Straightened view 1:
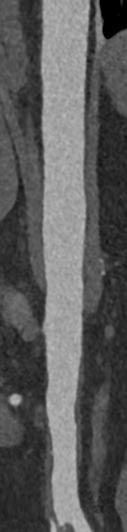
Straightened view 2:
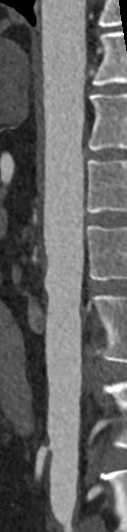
CT angiography: the aorta straightened along its center line, two perpendicular views.
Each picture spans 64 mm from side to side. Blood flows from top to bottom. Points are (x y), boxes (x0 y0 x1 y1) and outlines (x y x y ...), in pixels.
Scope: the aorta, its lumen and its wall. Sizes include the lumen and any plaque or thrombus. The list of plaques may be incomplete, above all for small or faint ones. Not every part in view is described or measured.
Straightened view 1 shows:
Aorta from the descending thoracic part to the abdominal part outline (42 0 89 0 83 106 82 351 74 402 76 486 86 522 70 531 50 531 48 503 54 409 46 391 49 380 42 330 47 291 42 252): single lumen, without aneurysm or stenosis, up to about 23 mm wide on this picture. Non-calcified wall material: (50 466).
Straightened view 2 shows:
Aorta from the descending thoracic part to the abdominal part outline (41 0 86 3 86 137 81 140 84 260 79 311 82 372 77 508 71 518 75 531 58 531 50 507): no aneurysm, dissection or stenosis, up to about 23 mm wide on this picture. Non-calcified wall material: (59 525).
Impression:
No aneurysm, dissection or stenosis here. Atherosclerosis, with non-calcified plaque or thrombus.